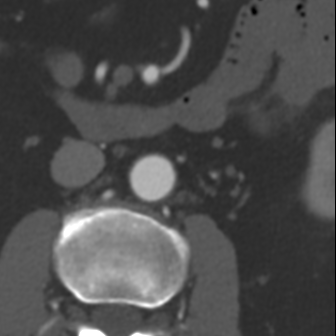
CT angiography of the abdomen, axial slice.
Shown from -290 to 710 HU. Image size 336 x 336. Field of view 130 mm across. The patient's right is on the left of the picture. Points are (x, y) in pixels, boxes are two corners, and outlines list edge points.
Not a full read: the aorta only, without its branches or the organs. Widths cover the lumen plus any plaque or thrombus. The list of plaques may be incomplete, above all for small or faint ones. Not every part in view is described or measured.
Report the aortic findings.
Abdominal aorta: (130, 156)-(174, 200)
- finding: no aneurysm, dissection or stenosis
- size: diameter about 18 mm